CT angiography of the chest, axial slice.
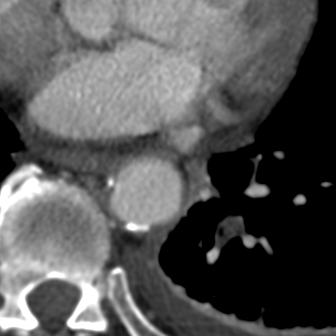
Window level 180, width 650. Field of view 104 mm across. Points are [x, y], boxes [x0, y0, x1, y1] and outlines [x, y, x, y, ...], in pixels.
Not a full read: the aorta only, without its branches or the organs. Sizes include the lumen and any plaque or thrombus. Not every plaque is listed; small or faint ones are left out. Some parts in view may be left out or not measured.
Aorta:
Descending thoracic aorta [104, 158, 181, 232]: single lumen, without aneurysm or stenosis, about 24 mm across. Calcified plaque: [131, 226], on the posterior side.
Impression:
No aneurysm, dissection or stenosis here. Aortic wall calcification.